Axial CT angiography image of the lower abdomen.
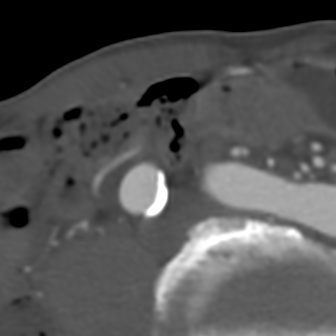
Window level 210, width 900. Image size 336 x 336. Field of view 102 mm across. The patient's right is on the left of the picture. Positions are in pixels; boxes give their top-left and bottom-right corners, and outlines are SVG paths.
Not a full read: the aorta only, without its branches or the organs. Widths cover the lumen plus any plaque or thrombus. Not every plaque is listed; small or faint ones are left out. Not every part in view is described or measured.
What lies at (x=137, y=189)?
Contrast-filled lumen of the right iliac artery.
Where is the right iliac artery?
x1=121 y1=166 x2=166 y2=214.
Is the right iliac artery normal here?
Single lumen, without aneurysm or stenosis.
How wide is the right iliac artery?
15 x 14 mm.
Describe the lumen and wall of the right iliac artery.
Contrast-filled lumen: about 360 HU. Wall calcification: (x=161, y=183), along the left anterior wall; (x=162, y=198), on the left posterior side.
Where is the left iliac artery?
(x=211, y=177).
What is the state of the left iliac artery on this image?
No dissection or stenosis seen.